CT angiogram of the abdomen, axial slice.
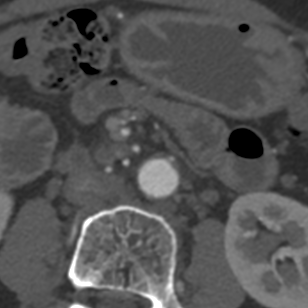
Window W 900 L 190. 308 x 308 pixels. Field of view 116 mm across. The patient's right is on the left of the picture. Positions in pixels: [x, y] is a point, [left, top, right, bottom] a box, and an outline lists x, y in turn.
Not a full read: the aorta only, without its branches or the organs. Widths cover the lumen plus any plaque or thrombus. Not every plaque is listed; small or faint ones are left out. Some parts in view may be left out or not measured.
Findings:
Abdominal aorta [140, 161, 176, 195]: no aneurysm, dissection or stenosis, 14 x 13 mm.
Conclusion:
No aneurysm, dissection or stenosis here.